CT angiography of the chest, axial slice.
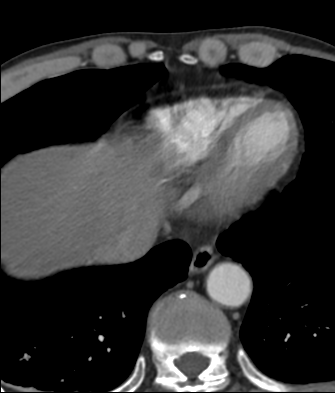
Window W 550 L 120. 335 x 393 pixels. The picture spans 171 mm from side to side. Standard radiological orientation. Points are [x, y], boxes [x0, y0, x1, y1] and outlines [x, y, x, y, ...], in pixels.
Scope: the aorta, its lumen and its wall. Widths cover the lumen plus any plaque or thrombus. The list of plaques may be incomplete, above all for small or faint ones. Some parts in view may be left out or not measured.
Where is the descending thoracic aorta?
[207, 265, 249, 308].
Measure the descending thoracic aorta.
23 x 22 mm.
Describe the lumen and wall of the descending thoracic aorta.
Lumen: near 230 HU.
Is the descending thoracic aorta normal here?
Not aneurysmal, dissected or narrowed.